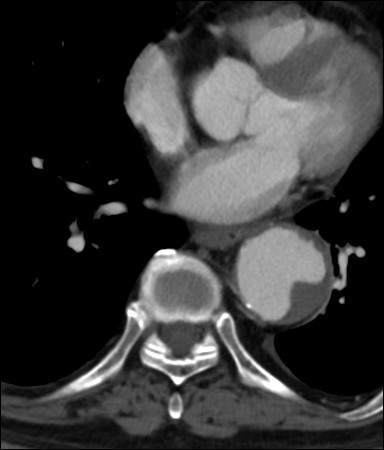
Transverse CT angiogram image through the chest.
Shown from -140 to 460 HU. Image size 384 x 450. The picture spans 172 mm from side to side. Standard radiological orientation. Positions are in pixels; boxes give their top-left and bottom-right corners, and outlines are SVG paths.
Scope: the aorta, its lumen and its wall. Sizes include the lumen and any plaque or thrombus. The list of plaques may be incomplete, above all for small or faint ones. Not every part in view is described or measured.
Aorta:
Descending thoracic aorta x1=236 y1=227 x2=330 y2=321: aneurysm, 44 x 42 mm. Lumen: outline M273 228L291 231L296 233L300 240L311 243L321 255L324 272L317 281L296 279L288 290V307L285 313L278 318H264L252 309L240 291L239 252L248 240Z, near 240 HU. Non-calcified plaque or thrombus: (x=304, y=236), on the left anterior side; (x=306, y=298), along the left posterior wall; (x=316, y=246), on the left anterior side. Wall calcification: (x=248, y=305), on the right posterior side.
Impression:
Aneurysm of the descending thoracic aorta. Calcified and non-calcified wall material.